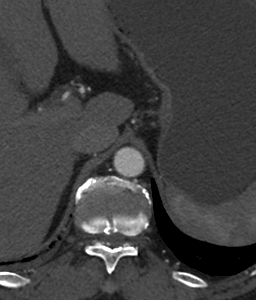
Axial CT angiogram image of the aorta.
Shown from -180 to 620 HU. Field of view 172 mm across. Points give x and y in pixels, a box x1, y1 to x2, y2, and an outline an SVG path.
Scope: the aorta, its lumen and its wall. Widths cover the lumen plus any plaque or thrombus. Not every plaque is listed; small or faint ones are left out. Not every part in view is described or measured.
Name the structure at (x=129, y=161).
Contrast-filled lumen of the aorta.
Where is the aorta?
Outline M122 149H132L140 155L142 159V168L136 174L125 175L117 169L115 157Z.
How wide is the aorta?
20 x 18 mm.
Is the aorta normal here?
No aneurysm, dissection or stenosis.
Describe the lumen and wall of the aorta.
Contrast-filled lumen: about 290 HU.